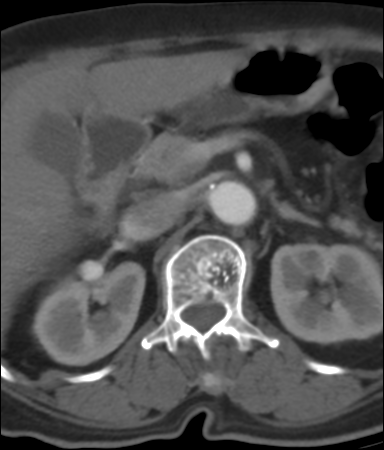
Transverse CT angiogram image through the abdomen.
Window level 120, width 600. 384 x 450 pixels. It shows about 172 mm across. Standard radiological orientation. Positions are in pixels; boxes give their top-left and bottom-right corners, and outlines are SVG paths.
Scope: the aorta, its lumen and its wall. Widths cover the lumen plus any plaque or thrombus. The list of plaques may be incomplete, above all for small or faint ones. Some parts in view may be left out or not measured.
Findings:
Abdominal aorta x1=210 y1=183 x2=254 y2=222: single lumen, without aneurysm or stenosis, measuring 21 by 17 mm.
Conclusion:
No aneurysm, dissection or stenosis here.